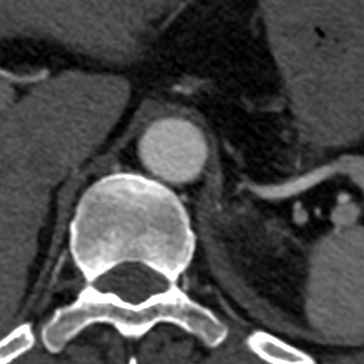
CT angiography of the aorta, axial slice.
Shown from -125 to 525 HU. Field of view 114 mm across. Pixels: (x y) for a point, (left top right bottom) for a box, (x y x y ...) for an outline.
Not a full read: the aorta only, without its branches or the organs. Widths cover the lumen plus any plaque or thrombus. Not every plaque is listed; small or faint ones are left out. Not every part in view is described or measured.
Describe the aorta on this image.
Aorta: (142 122 203 178)
- finding: unremarkable
- size: diameter about 19 mm